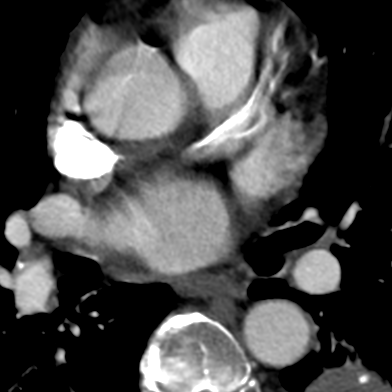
CT angiogram of the chest, axial slice.
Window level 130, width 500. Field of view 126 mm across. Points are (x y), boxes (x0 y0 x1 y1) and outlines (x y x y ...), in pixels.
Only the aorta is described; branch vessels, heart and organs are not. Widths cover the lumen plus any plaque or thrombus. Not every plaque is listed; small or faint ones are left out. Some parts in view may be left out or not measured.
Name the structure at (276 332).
Patent lumen of the descending thoracic aorta.
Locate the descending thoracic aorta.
(244 301 308 364).
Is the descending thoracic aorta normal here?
Not aneurysmal, dissected or narrowed.
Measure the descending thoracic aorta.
Measuring 22 by 21 mm.
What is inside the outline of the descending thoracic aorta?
Patent lumen: near 220 HU.